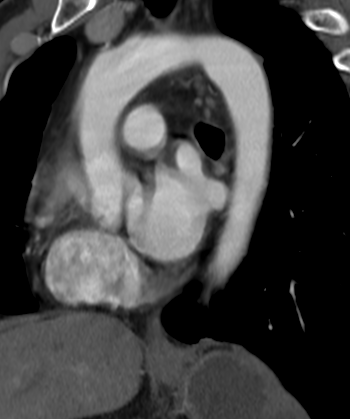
CT angiography, oblique sagittal view along the aortic arch.
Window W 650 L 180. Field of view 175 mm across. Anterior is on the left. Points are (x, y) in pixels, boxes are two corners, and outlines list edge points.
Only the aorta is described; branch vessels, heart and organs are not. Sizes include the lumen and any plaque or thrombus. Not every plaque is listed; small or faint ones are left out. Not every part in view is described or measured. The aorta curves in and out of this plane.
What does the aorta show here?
Aorta from the ascending part to the descending thoracic part (66, 34)-(269, 275): single lumen, without aneurysm or stenosis, greatest width here about 26 mm. Non-calcified plaque or thrombus: (263, 191).